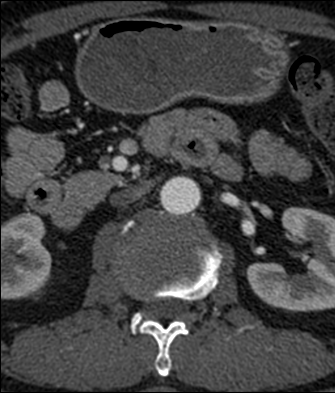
Axial CT angiogram image of the abdomen.
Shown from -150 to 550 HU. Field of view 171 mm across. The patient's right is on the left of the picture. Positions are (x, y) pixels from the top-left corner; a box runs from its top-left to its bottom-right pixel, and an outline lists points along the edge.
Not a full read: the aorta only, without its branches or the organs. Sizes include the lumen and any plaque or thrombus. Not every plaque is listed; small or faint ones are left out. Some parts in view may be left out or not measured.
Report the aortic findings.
[{"segment": "abdominal aorta", "location": "outline (177, 177) (190, 179) (199, 192) (197, 204) (183, 213) (172, 213) (161, 201) (162, 188)", "finding": "single lumen, without aneurysm or stenosis", "size": "about 19 mm across"}]